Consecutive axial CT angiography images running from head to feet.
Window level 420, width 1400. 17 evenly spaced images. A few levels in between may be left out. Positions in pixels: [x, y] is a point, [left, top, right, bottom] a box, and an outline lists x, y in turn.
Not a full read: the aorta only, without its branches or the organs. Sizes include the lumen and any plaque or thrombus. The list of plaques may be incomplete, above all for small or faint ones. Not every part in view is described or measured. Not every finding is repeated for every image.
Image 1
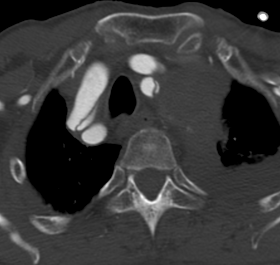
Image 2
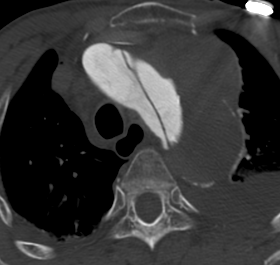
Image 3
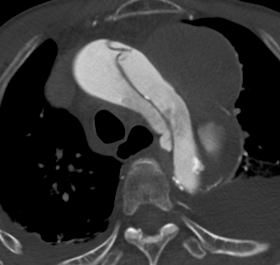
Image 3. Aortic arch [73, 24, 238, 193]: dissected and aneurysmal. True lumen: [146, 78]. False lumen: [97, 72]; [209, 138]. Non-calcified plaque or thrombus: [199, 66]. Wall calcification: [177, 181]; [196, 161].
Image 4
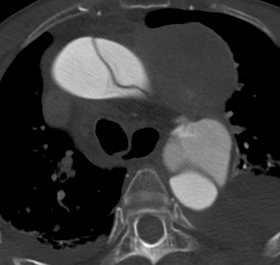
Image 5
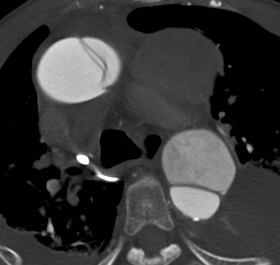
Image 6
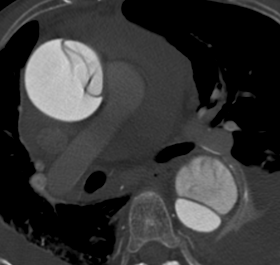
Image 5. Ascending aorta [37, 37, 120, 103]: dissection. True lumen: [105, 56], along the left wall. False lumen: [68, 73], along the right wall, about 760 HU. Aortic arch [137, 29, 216, 100]: aneurysm. Non-calcified plaque or thrombus: [178, 64], nearly circumferential. Descending thoracic aorta [161, 129, 235, 221]: aneurysm with dissection. True lumen: [203, 203], on the posterior side. False lumen: [196, 157], along the anterior wall, near 500 HU. Wall calcification: [196, 218], along the posterior wall.
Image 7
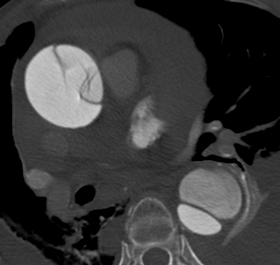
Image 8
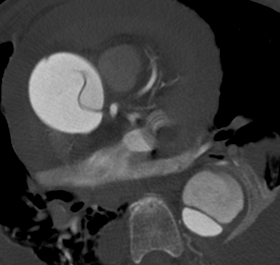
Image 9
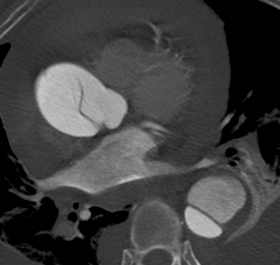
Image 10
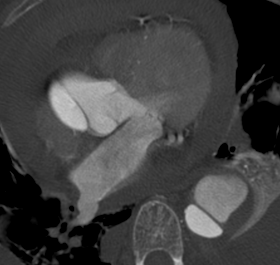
Image 7. Ascending aorta [24, 44, 103, 128]: dissection, with two lumens. True lumen: [77, 64], on the left anterior side. False lumen: [50, 91], on the right posterior side, near 730 HU. Descending thoracic aorta [176, 168, 241, 235]: dissection, with two lumens. True lumen: [199, 221], along the right posterior wall. False lumen: [215, 192], on the anterior side, about 420 HU. Non-calcified plaque or thrombus: [225, 222], on the left posterior side.
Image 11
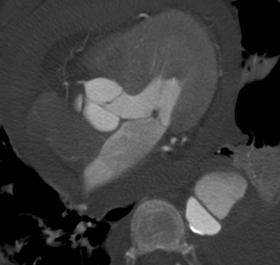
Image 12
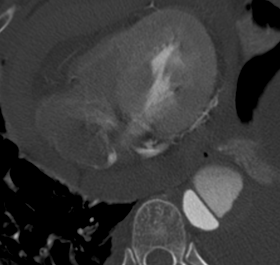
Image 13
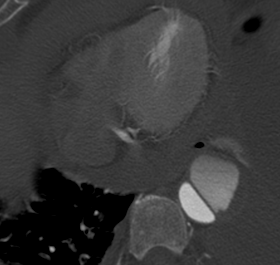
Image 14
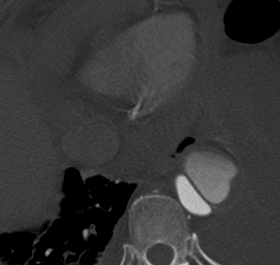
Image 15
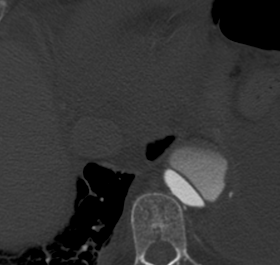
Image 14. Descending thoracic aorta [175, 150, 240, 214]: dissection, with two lumens. True lumen: [191, 199], along the right posterior wall. False lumen: [210, 173], about 350 HU. Non-calcified plaque or thrombus: [223, 155], along the anterior wall; [235, 184], on the left posterior side.
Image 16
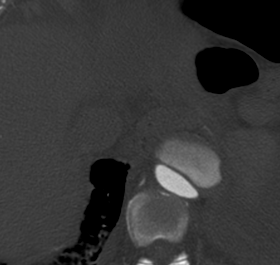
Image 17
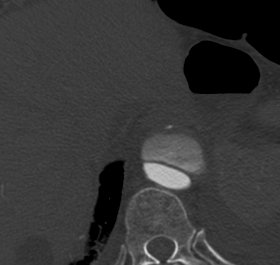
Image 16. Aorta [155, 135, 221, 198]: dissection, with two lumens. True lumen: [172, 181], on the right posterior side. False lumen: [201, 166], along the left anterior wall, near 310 HU. Non-calcified plaque or thrombus: [186, 139], on the anterior side.
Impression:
Aneurysm of the aortic arch and descending thoracic aorta, seen from images 1 to 5, widest on image 5. Dissection of the ascending aorta, aortic arch and descending thoracic aorta, seen from images 2 to 17, widest on image 6. Stanford type A dissection, since it involves the ascending aorta. Calcified plaque and non-calcified plaque or thrombus.